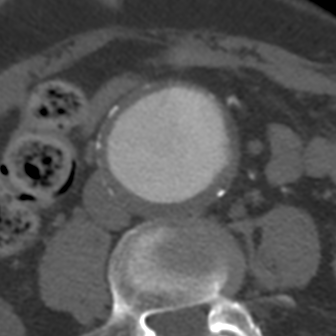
CT angiogram of the abdomen, axial slice.
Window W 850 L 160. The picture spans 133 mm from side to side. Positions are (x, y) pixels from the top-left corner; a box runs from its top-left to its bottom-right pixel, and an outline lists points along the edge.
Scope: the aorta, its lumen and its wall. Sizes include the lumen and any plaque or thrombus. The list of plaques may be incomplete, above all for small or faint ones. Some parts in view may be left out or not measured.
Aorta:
Abdominal aorta (98, 82)-(236, 216): aneurysmal dilatation, diameter about 55 mm. Lumen: outline (176, 86) (193, 88) (214, 97) (213, 101) (223, 116) (228, 140) (228, 163) (212, 179) (212, 184) (187, 199) (179, 202) (146, 201) (126, 189) (110, 170) (107, 141) (114, 122) (124, 110) (148, 93), about 250 HU. Non-calcified wall material: (209, 195), nearly circumferential, near 40 HU. Wall calcification: (221, 193), on the left posterior side.
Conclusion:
Aneurysm of the abdominal aorta. Calcified plaque and non-calcified plaque or thrombus.